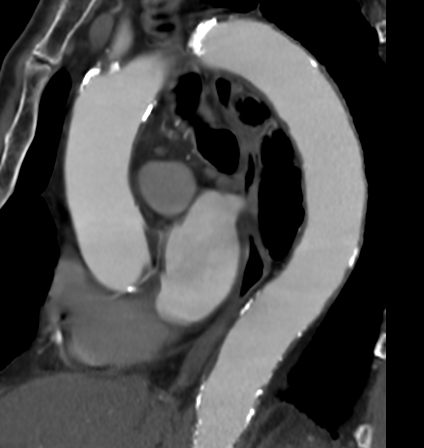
Oblique sagittal (candy-cane) CT angiography reformat of the thoracic aorta.
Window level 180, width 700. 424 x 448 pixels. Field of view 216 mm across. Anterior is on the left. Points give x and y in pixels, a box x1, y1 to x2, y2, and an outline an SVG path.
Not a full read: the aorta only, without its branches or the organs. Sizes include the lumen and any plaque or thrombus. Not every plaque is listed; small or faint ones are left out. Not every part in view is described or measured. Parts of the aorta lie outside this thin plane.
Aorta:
Ascending aorta x1=64 y1=54 x2=168 y2=259: slightly wide (borderline), with no dissection or stenosis, greatest width here about 35 mm. Calcified plaque: (x=86, y=79); (x=116, y=66); (x=148, y=111).
Aorta from the arch to the diaphragm outline M208 20L261 22L310 55L345 106L366 182L353 264L276 364L237 447H191L200 384L240 309L287 266L305 230L307 202L301 155L267 96L241 75L205 66L188 53L197 28Z: mild dilatation in the descending part and near the diaphragm, greatest width here about 31 mm. Non-calcified wall material: outline M213 358L216 359V362L208 376L205 377V371Z, near 10 HU. Calcified plaque: (x=207, y=25); (x=247, y=306); (x=251, y=412); (x=259, y=391); (x=313, y=63); (x=351, y=261).
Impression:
Borderline calibre of the ascending aorta. Mild dilatation of the descending thoracic aorta. Atherosclerosis, with calcified and non-calcified wall material.